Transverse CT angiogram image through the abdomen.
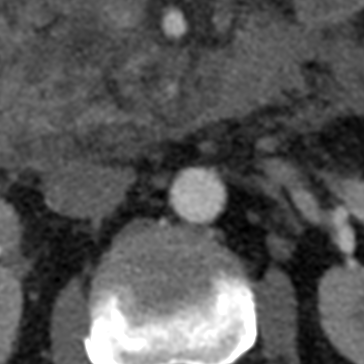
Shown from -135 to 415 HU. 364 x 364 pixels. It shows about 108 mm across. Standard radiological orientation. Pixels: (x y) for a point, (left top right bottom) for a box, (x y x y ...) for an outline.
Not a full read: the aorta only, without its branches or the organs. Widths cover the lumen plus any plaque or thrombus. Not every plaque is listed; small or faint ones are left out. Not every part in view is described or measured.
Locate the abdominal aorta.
(171 170 222 221).
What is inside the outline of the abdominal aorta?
Contrast-filled lumen: near 230 HU.
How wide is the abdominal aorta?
Diameter about 15 mm.
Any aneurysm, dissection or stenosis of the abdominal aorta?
Unremarkable.